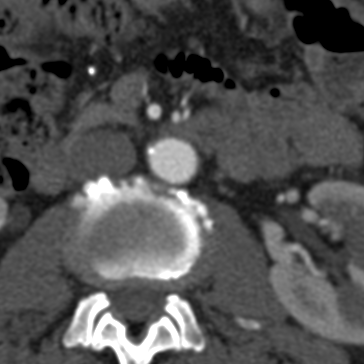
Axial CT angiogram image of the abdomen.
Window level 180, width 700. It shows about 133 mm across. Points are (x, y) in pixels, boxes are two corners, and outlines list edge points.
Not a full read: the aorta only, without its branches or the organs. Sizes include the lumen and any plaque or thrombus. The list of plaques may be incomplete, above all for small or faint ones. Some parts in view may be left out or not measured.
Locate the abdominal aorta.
Outline (165, 137) (187, 142) (195, 152) (195, 172) (185, 182) (165, 182) (150, 167) (147, 146).
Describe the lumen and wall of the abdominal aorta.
Patent lumen: near 340 HU. Wall calcification: (151, 151), on the right anterior side.
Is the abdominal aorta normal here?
No aneurysm, dissection or stenosis.
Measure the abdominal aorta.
Measuring 19 by 16 mm.